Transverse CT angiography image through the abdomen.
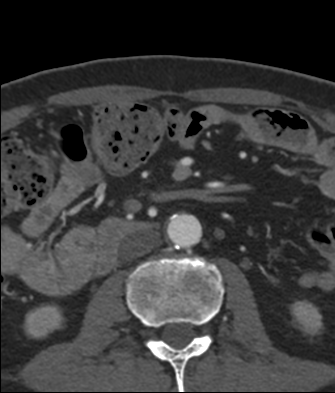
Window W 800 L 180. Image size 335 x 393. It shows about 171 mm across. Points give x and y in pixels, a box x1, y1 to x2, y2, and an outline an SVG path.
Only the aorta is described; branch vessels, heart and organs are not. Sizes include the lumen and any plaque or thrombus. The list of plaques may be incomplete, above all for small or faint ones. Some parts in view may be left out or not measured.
Findings:
Abdominal aorta outline M174 214L193 215L201 224V236L195 243L187 247L176 248L165 237V224Z: single lumen, without aneurysm or stenosis, about 19 mm across. Contrast-filled lumen: (x=183, y=231), near 310 HU. Calcified plaque: (x=174, y=216), along the right anterior wall; (x=177, y=247), on the posterior side.
IMPRESSION
No aneurysm, dissection or stenosis here. Atherosclerosis, with calcified plaque.